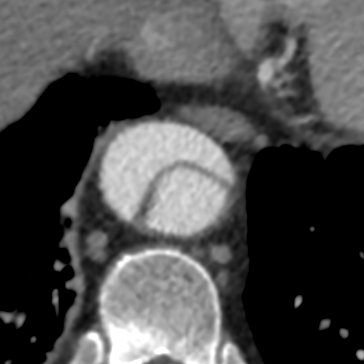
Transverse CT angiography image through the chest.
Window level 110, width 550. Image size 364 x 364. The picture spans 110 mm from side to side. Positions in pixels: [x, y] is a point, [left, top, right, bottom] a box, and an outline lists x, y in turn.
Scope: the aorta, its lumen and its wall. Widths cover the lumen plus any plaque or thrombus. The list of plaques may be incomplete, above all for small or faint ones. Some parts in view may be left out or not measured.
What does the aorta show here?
[{"segment": "descending thoracic aorta", "location": "[104, 124, 233, 243]", "finding": "dissected, with a true and a false lumen", "size": "short axis about 34 mm (oblique cut)", "true lumen": "outline [177, 169, 195, 171, 217, 184, 223, 193, 214, 217, 190, 232, 166, 231, 148, 224, 150, 212, 159, 200, 163, 176], on the left posterior side, near 260 HU", "false lumen": "outline [142, 124, 175, 124, 195, 131, 222, 153, 228, 174, 222, 176, 187, 159, 162, 165, 147, 182, 136, 209, 130, 216, 124, 216, 106, 196, 104, 160, 110, 145, 120, 135], along the right anterior wall, about 270 HU", "non-calcified plaque or thrombus": "[148, 200], on the right posterior side"}]